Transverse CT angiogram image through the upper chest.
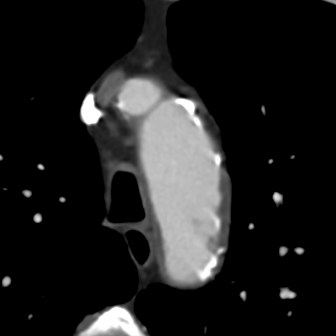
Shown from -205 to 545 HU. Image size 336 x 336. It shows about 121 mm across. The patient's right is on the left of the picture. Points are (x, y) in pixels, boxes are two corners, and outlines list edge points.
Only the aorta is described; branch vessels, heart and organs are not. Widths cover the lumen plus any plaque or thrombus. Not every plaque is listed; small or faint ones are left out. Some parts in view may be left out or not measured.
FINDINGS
Aortic arch (124, 80)-(222, 280): no aneurysm, dissection or stenosis, cut lengthwise, about 26 mm wide. Calcified plaque: (187, 104); (213, 263); (217, 160); (217, 222).
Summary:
No aneurysm, dissection or stenosis here. Atherosclerosis, with aortic wall calcification.